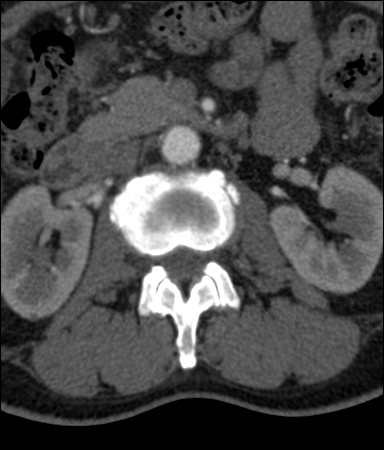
Transverse CT angiogram image through the abdomen.
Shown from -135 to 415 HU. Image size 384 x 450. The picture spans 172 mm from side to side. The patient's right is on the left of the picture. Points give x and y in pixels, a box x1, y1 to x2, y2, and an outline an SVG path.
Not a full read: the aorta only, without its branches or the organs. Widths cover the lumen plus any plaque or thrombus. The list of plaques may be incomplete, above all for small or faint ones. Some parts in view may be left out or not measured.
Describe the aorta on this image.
Abdominal aorta x1=159 y1=123 x2=200 y2=164: single lumen, without aneurysm or stenosis, 20 x 18 mm. Lumen: outline M174 128H188L197 138L198 148L194 156L186 161H171L164 154L165 140Z, near 240 HU. Non-calcified wall material: (x=166, y=129), on the right anterior side.